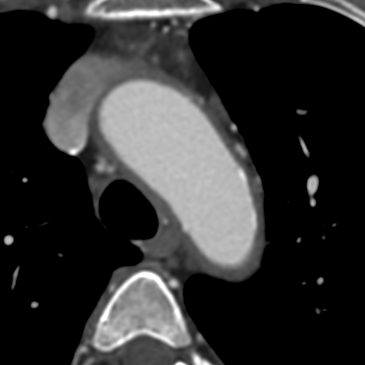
Transverse CT angiography image through the upper chest.
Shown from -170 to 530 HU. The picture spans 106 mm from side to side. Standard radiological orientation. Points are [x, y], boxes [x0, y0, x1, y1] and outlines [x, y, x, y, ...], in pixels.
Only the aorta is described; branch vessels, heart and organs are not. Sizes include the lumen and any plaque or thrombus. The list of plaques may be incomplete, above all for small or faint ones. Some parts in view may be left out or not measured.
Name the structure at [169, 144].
Contrast-filled lumen of the aortic arch.
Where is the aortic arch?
Outline [128, 82, 156, 82, 188, 98, 205, 115, 225, 149, 248, 176, 255, 230, 251, 248, 234, 265, 222, 265, 208, 258, 194, 239, 180, 230, 180, 220, 169, 202, 120, 158, 104, 135, 100, 127, 102, 103, 114, 89].
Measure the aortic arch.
Seen along its length, about 26 mm in width.
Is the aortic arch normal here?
Single lumen, without aneurysm or stenosis.
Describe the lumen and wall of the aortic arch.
Contrast-filled lumen: about 340 HU. Wall calcification: [241, 174].